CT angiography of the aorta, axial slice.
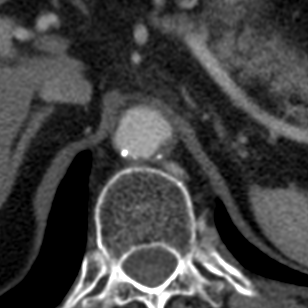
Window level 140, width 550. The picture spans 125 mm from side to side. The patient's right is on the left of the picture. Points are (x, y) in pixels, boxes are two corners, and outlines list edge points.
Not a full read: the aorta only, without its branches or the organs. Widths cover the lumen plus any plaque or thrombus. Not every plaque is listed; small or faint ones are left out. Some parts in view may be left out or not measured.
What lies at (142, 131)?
Lumen of the aorta.
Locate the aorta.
Outline (134, 109) (158, 111) (170, 120) (173, 142) (160, 157) (126, 157) (119, 152) (116, 132) (123, 117).
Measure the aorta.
24 x 20 mm.
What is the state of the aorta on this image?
No aneurysm, dissection or stenosis.
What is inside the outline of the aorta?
Lumen: (142, 131), about 210 HU. Non-calcified wall material: (165, 145), on the left posterior side, near 60 HU. Wall calcification: (124, 153), on the right posterior side.